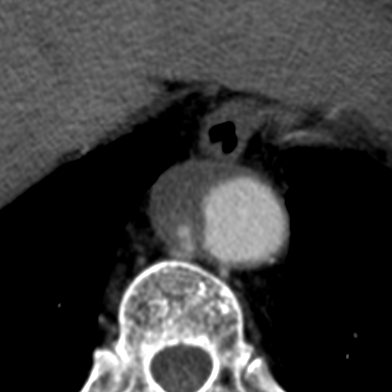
Axial CT angiogram image of the aorta.
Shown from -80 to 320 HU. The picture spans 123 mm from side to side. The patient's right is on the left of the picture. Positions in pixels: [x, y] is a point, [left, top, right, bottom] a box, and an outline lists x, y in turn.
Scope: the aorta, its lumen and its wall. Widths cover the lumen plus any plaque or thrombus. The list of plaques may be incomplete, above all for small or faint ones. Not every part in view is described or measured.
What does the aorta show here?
Aorta [155, 164, 284, 262]: dissection, 43 x 30 mm. True lumen: [243, 221], on the left side, about 190 HU. False lumen: [183, 231], on the right posterior side; [188, 245], on the right posterior side. Non-calcified wall material: outline [186, 164, 220, 167, 234, 175, 211, 187, 203, 197, 203, 251, 193, 250, 191, 229, 187, 225, 177, 227, 177, 235, 183, 240, 177, 247, 161, 231, 155, 216, 159, 184, 174, 169], on the right side.